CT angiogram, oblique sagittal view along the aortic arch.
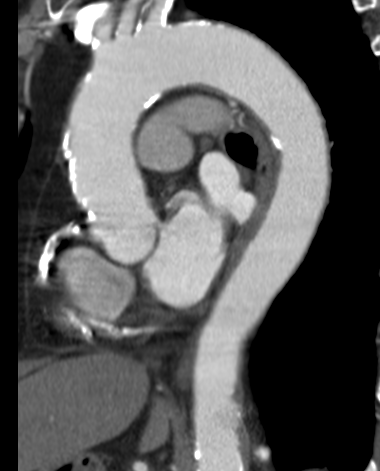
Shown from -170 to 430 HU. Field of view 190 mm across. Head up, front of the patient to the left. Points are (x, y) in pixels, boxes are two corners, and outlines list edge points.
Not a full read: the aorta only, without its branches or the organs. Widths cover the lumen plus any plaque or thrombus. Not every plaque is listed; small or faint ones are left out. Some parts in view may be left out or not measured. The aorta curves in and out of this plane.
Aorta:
Aorta from the ascending part to the diaphragm (65, 17)-(327, 470): borderline in width in the ascending part, below aneurysm size; no dissection or stenosis, up to about 36 mm wide on this picture. Non-calcified plaque or thrombus: (239, 393); (243, 440); (278, 163). Calcified plaque: (65, 142); (71, 164); (88, 77); (152, 100); (202, 23); (276, 141).
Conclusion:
Borderline calibre of the ascending aorta. Atherosclerosis, with calcified plaque and non-calcified plaque or thrombus.